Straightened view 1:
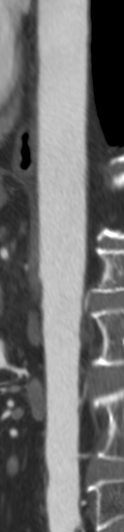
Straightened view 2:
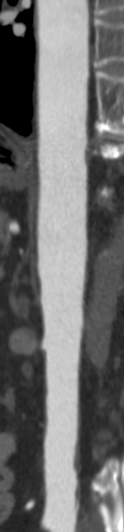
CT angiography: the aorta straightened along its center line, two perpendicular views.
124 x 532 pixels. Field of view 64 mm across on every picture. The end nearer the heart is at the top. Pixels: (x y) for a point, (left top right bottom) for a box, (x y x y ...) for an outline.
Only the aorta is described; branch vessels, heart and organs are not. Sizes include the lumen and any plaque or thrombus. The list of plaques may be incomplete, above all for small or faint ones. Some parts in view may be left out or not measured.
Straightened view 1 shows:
Aorta from the descending thoracic part to the abdominal part (37 0 87 531): not aneurysmal, dissected or narrowed, up to about 25 mm wide on this picture. Non-calcified plaque or thrombus: (46 475), near 70 HU.
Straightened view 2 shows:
Aorta from the descending thoracic part to the abdominal part (33 0 90 531): not aneurysmal, dissected or narrowed, up to about 26 mm wide on this picture. Non-calcified plaque or thrombus: (76 464); (87 153).
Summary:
No aneurysm, dissection or stenosis here. Non-calcified plaque or thrombus.